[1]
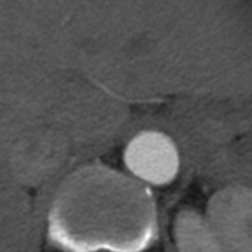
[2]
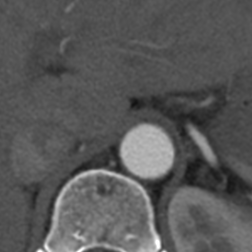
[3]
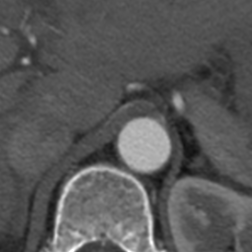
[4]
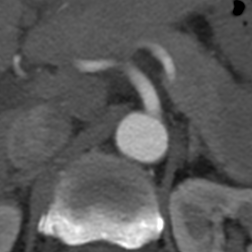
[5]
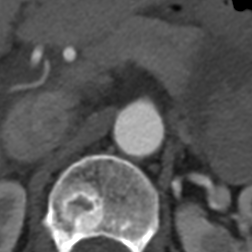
Axial CT angiography series of the aorta from top to bottom.
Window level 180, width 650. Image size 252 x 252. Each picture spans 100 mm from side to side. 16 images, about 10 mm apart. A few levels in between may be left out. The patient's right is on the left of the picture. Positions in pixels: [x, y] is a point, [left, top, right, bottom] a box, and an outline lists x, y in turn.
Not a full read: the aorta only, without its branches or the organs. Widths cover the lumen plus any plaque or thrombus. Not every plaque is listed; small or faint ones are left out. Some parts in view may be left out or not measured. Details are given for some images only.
Image 3. Aorta [119, 119, 167, 169]: normal, about 20 mm across.
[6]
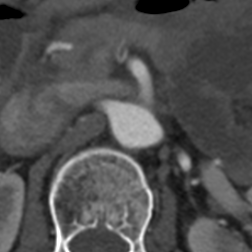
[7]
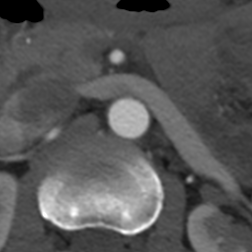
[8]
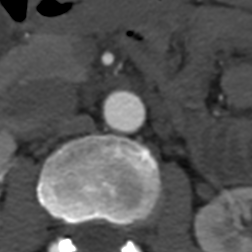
Image 6. Aorta [109, 102, 159, 145]: normal, about 15 mm wide, cut at a slant.
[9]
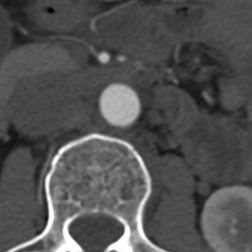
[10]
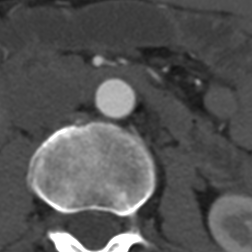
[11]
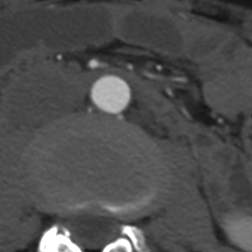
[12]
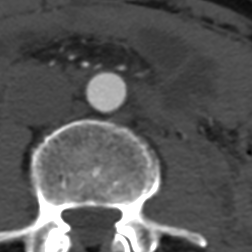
Image 12. Abdominal aorta [89, 74, 123, 110]: unremarkable, diameter about 14 mm.
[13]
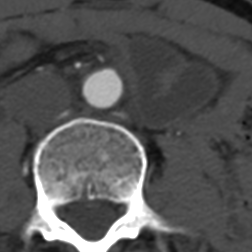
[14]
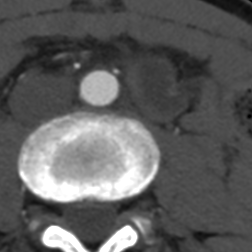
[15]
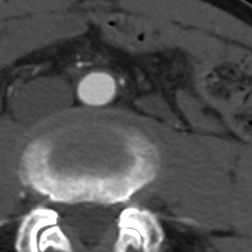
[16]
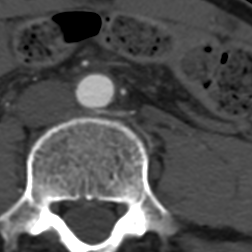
Image 16. Abdominal aorta [79, 75, 111, 105]: unremarkable, diameter about 13 mm.
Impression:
Normal aorta on these images.